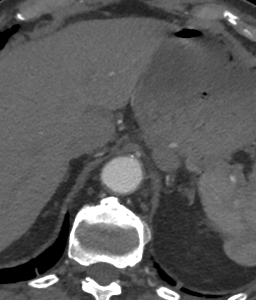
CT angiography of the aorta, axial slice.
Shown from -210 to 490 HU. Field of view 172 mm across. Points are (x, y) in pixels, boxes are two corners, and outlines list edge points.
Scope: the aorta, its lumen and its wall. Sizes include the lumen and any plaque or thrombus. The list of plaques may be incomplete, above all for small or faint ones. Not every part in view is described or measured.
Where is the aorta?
(103, 157)-(140, 191).
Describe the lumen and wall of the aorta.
Contrast-filled lumen: near 260 HU.
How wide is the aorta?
Measuring 26 by 23 mm.
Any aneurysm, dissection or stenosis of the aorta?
Not aneurysmal, dissected or narrowed.